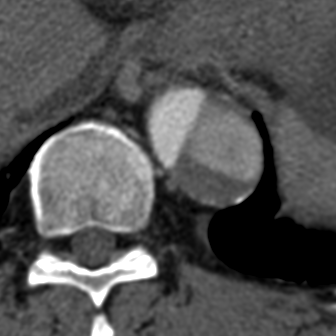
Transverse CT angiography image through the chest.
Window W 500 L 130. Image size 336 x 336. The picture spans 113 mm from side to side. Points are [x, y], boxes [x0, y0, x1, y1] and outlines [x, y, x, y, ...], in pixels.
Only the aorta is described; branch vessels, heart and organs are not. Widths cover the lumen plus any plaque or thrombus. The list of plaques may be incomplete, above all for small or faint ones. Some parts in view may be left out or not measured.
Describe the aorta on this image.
[{"segment": "descending aorta", "location": "outline [169, 88, 200, 88, 214, 100, 232, 102, 250, 120, 260, 142, 262, 164, 258, 186, 239, 203, 210, 205, 196, 201, 157, 158, 151, 144, 149, 112, 155, 100]", "finding": "dissection, with two lumens", "size": "short axis about 32 mm (oblique cut)", "true lumen": "outline [169, 88, 200, 88, 206, 94, 206, 107, 198, 114, 176, 162, 166, 167, 153, 150, 149, 112, 157, 98], on the right anterior side, near 230 HU", "false lumen": "outline [207, 108, 217, 108, 222, 114, 234, 112, 254, 128, 260, 142, 260, 170, 253, 179, 244, 181, 212, 169, 189, 152, 193, 142, 191, 133, 197, 130, 195, 124, 207, 114], on the left side, about 130 HU", "non-calcified wall material": "outline [183, 149, 200, 164, 249, 182, 250, 186, 222, 204, 210, 205, 208, 201, 195, 200, 177, 184, 171, 172], on the posterior side; outline [209, 100, 232, 102, 242, 114, 237, 115, 230, 109, 222, 113, 218, 107, 210, 107], on the left anterior side"}]